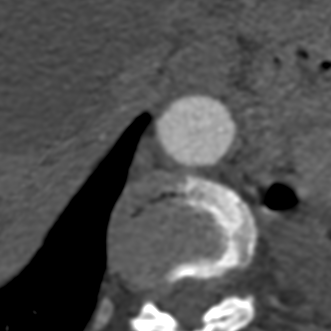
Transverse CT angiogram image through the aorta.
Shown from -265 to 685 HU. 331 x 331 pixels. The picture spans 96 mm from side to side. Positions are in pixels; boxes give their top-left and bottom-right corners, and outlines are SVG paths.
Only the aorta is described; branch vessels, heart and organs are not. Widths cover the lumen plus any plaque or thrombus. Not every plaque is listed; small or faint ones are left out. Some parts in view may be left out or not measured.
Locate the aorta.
Outline M184 97H210L231 118L233 139L214 163H180L158 137V121L163 113Z.
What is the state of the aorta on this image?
No aneurysm, dissection or stenosis.
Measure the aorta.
Measuring 22 by 20 mm.
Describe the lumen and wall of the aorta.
Lumen: near 350 HU.